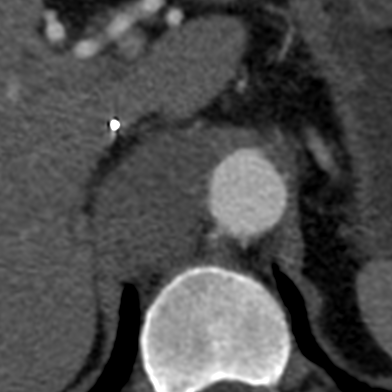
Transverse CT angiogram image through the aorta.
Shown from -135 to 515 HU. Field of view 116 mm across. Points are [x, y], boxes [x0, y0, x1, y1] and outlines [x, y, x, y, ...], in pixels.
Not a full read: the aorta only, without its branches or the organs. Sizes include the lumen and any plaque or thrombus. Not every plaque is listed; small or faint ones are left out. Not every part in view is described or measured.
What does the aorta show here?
Aorta [94, 130, 285, 262]: aneurysmal, measuring 58 by 37 mm. Lumen: [246, 193], on the left side. Non-calcified plaque or thrombus: outline [158, 130, 212, 133, 230, 142, 235, 151, 215, 167, 208, 201, 211, 213, 194, 217, 194, 231, 185, 248, 163, 262, 130, 262, 108, 251, 98, 239, 94, 197, 98, 181, 117, 153], along the right wall.